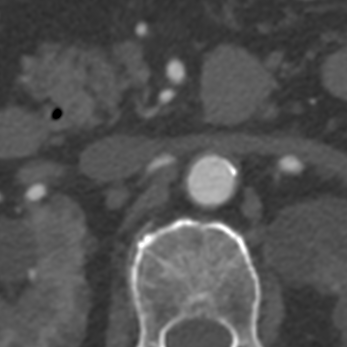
Axial CT angiography image of the abdomen.
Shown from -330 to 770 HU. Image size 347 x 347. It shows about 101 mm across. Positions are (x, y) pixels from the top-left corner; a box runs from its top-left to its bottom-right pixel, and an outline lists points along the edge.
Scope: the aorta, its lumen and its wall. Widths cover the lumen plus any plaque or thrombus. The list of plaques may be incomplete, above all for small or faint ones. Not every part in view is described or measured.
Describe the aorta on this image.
Abdominal aorta outline (203, 155) (226, 157) (236, 167) (232, 192) (217, 205) (196, 202) (187, 188) (191, 167): single lumen, without aneurysm or stenosis, about 15 mm across. Wall calcification: (233, 171), on the left anterior side.